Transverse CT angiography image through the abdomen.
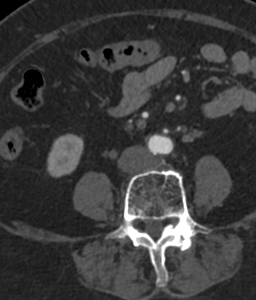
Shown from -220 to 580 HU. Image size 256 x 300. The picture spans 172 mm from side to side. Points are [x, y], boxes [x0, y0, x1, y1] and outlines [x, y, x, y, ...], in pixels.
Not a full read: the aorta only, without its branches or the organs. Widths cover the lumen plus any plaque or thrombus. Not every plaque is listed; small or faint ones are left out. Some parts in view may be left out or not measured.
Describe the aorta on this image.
Abdominal aorta [148, 135, 172, 153]: no aneurysm, dissection or stenosis, short axis about 13 mm (oblique cut). Lumen: near 380 HU.